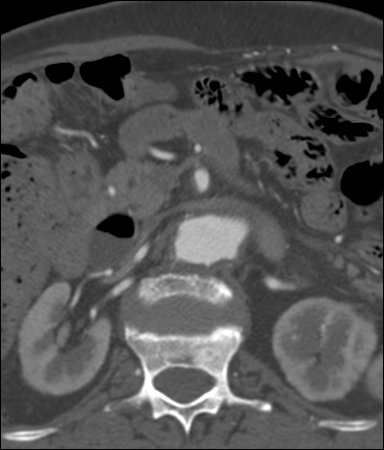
Transverse CT angiogram image through the abdomen.
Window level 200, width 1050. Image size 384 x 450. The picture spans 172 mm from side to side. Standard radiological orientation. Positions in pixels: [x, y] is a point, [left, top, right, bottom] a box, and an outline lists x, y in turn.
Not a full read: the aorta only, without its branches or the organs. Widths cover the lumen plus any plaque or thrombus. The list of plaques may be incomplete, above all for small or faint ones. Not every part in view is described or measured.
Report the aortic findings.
Abdominal aorta [174, 215, 248, 264]: single lumen, without aneurysm or stenosis, about 22 mm wide, cut at a slant.